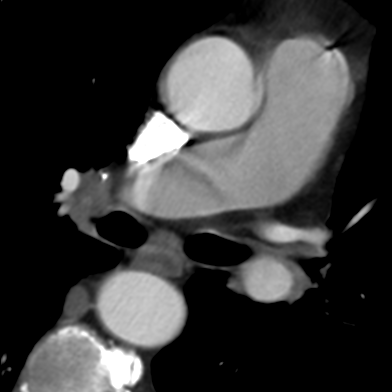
Axial CT angiography image of the chest.
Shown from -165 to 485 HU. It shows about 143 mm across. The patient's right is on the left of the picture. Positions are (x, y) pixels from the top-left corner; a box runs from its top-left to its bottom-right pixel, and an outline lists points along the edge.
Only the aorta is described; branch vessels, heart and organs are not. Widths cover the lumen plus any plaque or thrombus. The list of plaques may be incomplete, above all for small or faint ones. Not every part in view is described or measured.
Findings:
Ascending aorta outline (195, 42) (237, 44) (253, 58) (261, 76) (255, 105) (238, 124) (225, 131) (196, 131) (187, 126) (171, 106) (171, 66): not aneurysmal, dissected or narrowed, diameter about 34 mm.
Descending thoracic aorta outline (118, 272) (148, 272) (168, 283) (183, 298) (183, 321) (172, 337) (157, 345) (135, 345) (105, 326) (99, 316) (99, 293) (105, 282): single lumen, without aneurysm or stenosis, about 26 mm wide, cut at a slant.
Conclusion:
No aneurysm, dissection or stenosis here.